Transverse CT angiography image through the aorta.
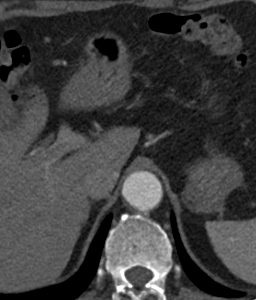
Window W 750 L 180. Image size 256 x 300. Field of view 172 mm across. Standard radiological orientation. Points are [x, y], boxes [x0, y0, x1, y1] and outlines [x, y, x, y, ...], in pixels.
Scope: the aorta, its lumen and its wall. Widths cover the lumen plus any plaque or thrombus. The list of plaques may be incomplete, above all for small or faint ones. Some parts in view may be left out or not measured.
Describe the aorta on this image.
Aorta [123, 172, 160, 209]: not aneurysmal, dissected or narrowed, 26 x 24 mm. Lumen: near 290 HU.